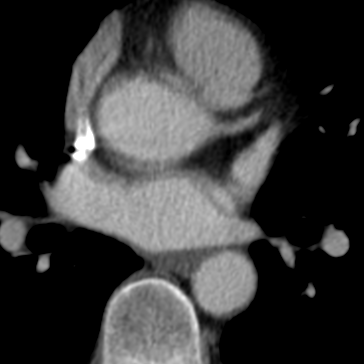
Transverse CT angiography image through the chest.
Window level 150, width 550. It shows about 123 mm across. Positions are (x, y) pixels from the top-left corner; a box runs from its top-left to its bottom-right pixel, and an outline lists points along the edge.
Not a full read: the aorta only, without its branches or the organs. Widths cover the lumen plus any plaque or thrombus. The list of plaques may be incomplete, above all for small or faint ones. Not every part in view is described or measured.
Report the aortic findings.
Proximal ascending aorta: (98, 77)-(208, 163)
- finding: not aneurysmal, dissected or narrowed
- size: short axis about 28 mm (oblique cut)
Descending thoracic aorta: (195, 253)-(253, 311)
- finding: no aneurysm, dissection or stenosis
- size: 21 x 19 mm